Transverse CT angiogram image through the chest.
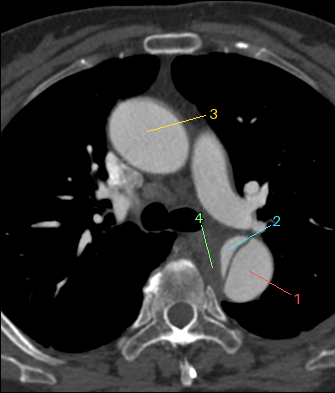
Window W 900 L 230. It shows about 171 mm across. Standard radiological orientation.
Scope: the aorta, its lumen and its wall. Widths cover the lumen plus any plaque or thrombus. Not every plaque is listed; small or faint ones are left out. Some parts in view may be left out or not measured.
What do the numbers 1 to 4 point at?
1. False lumen of the descending thoracic aorta.
2. True lumen of the descending thoracic aorta.
3. Lumen of the ascending aorta.
4. Non-calcified plaque or thrombus in the descending thoracic aorta.
Borderline calibre of the ascending aorta. Dissection of the descending thoracic aorta. The ascending aorta is spared here and on the rest of the scan: Stanford type B.